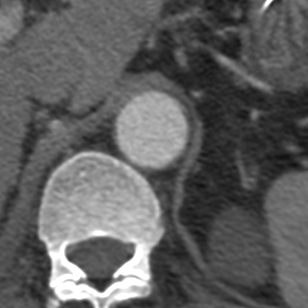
Transverse CT angiogram image through the aorta.
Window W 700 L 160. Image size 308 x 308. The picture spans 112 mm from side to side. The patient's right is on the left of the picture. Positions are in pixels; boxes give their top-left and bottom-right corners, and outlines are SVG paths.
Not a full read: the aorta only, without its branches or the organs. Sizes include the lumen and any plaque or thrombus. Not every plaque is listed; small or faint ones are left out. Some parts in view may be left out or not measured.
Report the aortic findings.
Aorta outline M148 91L163 93L173 99L186 121V141L182 149L163 166H141L133 162L120 149L116 137V120L120 110L133 97Z: single lumen, without aneurysm or stenosis, measuring 28 by 26 mm.